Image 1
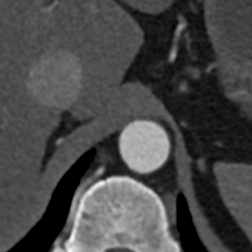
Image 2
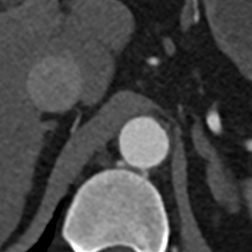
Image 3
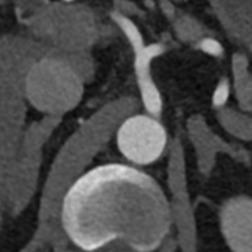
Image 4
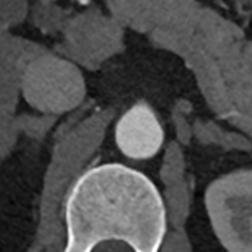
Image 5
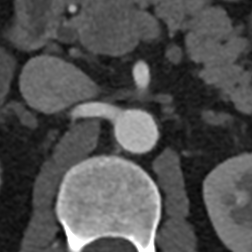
Consecutive axial CT angiography images running from head to feet.
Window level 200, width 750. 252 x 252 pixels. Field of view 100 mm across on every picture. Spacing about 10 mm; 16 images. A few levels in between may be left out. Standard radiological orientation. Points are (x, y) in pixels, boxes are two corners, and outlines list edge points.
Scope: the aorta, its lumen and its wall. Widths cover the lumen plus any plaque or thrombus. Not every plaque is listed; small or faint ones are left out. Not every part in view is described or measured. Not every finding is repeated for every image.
Image 5. Abdominal aorta (113, 110)-(156, 151): no aneurysm, dissection or stenosis, 19 x 16 mm.
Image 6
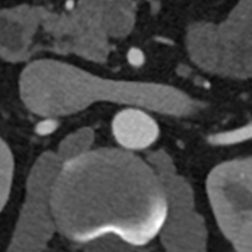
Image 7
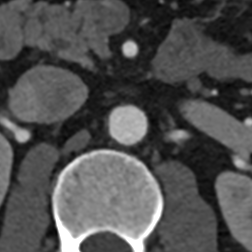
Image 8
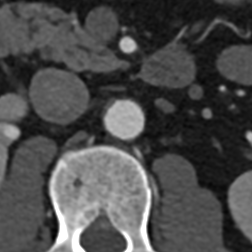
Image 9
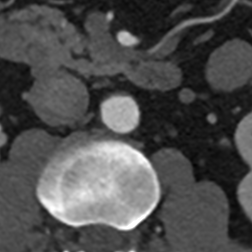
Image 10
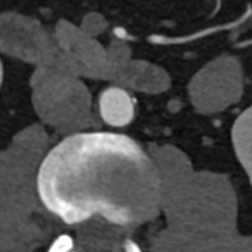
Image 9. Abdominal aorta (102, 96)-(138, 131): not aneurysmal, dissected or narrowed, measuring 15 by 14 mm.
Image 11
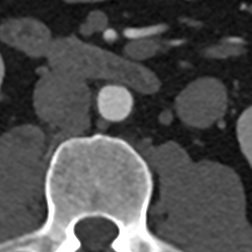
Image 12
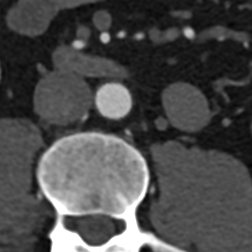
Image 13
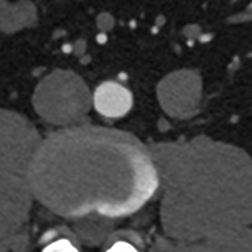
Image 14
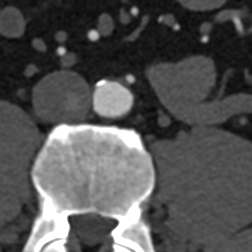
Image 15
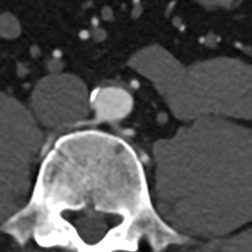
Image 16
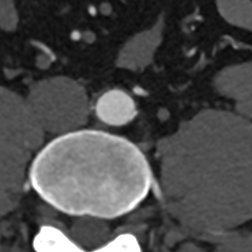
Image 15. Abdominal aorta (90, 81)-(131, 121): no aneurysm, dissection or stenosis, about 16 mm across. Contrast-filled lumen: (112, 103). Wall calcification: (93, 94), along the right wall.
Summary:
No aneurysm, dissection or stenosis on these images. Atherosclerosis, with calcified plaque.